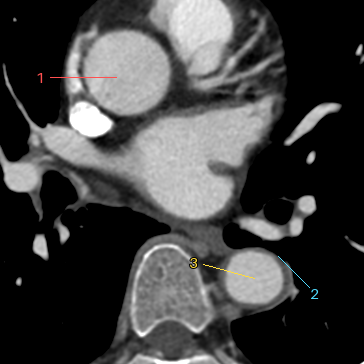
Transverse CT angiography image through the chest.
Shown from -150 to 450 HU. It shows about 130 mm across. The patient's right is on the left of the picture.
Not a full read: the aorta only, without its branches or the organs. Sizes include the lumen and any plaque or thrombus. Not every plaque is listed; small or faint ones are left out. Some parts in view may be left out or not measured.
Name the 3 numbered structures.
1. Patent lumen of the proximal ascending aorta.
2. Non-calcified wall material in the descending thoracic aorta.
3. Patent lumen of the descending thoracic aorta.
No aneurysm, dissection or stenosis here. Atherosclerosis, with non-calcified plaque or thrombus.